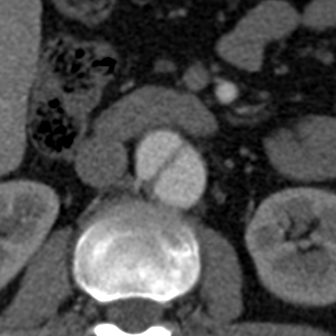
Axial CT angiogram image of the abdomen.
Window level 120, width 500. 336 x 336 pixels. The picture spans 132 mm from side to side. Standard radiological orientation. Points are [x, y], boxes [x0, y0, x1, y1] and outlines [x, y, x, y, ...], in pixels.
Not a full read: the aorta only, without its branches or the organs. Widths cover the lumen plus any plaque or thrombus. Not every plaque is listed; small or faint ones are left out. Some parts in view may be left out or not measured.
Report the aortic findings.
Abdominal aorta outline [156, 131, 174, 133, 198, 154, 205, 171, 205, 181, 203, 190, 189, 207, 174, 207, 162, 202, 153, 195, 151, 184, 137, 175, 137, 149, 149, 133]: dissected, with a true and a false lumen, measuring 33 by 24 mm. True lumen: outline [156, 131, 170, 131, 183, 143, 179, 147, 181, 150, 172, 154, 151, 178, 142, 180, 137, 175, 137, 149, 149, 133], along the right anterior wall. False lumen: outline [189, 145, 198, 154, 205, 171, 203, 190, 189, 207, 167, 205, 154, 195, 154, 183, 163, 169], on the left posterior side, about 180 HU.